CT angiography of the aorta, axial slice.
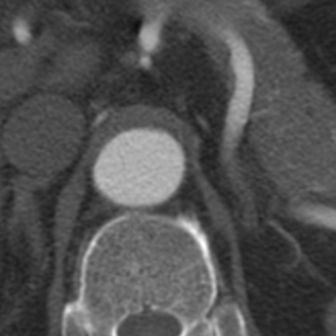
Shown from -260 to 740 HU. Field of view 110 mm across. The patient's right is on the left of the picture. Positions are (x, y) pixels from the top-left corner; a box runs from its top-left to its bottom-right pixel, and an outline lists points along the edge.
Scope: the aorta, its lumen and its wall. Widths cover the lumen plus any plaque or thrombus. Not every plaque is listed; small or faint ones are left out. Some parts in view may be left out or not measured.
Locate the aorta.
Outline (132, 129) (162, 131) (173, 138) (181, 150) (181, 178) (175, 190) (159, 202) (115, 202) (96, 185) (94, 165) (100, 153) (113, 138).
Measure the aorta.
Diameter about 27 mm.
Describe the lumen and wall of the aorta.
Lumen: near 420 HU.
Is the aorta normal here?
No aneurysm, dissection or stenosis.